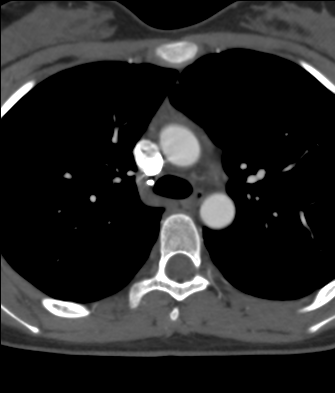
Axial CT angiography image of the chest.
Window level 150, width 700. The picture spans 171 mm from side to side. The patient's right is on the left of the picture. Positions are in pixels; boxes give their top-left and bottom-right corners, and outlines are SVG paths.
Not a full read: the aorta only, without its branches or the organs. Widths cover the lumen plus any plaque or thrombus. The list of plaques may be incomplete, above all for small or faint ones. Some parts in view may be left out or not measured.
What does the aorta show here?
Ascending aorta x1=161 y1=127 x2=198 y2=164: single lumen, without aneurysm or stenosis, short axis about 18 mm (oblique cut). Patent lumen: near 310 HU.
Descending aorta x1=202 y1=195 x2=232 y2=226: no aneurysm, dissection or stenosis, 17 x 16 mm. Patent lumen: near 310 HU.